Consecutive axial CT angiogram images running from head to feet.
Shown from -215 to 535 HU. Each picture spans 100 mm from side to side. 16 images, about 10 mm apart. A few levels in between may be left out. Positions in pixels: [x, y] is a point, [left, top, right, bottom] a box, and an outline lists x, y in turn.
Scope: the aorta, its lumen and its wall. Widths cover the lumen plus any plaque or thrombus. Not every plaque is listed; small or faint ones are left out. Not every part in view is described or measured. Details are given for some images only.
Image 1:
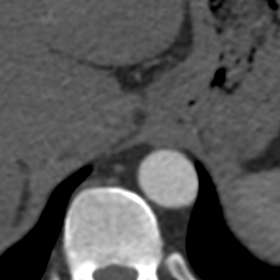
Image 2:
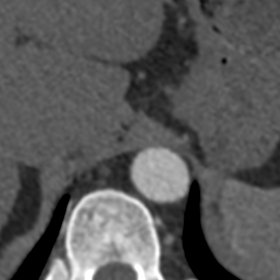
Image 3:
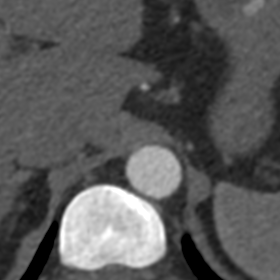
Image 3. Aorta [127, 148, 178, 195]: normal, diameter about 18 mm.
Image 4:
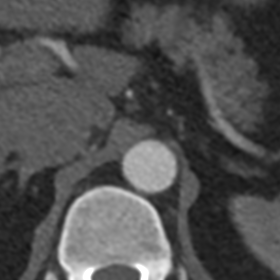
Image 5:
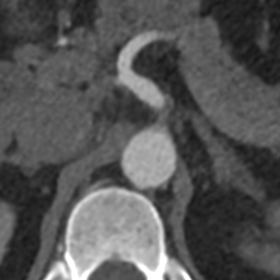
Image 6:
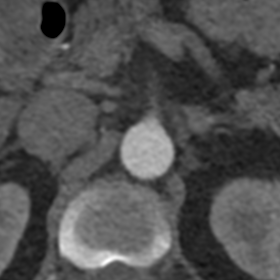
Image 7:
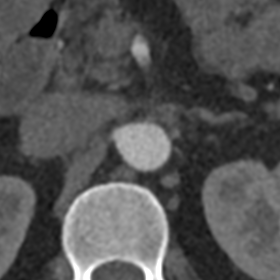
Image 6. Abdominal aorta [121, 121, 171, 177]: normal, measuring 20 by 18 mm.
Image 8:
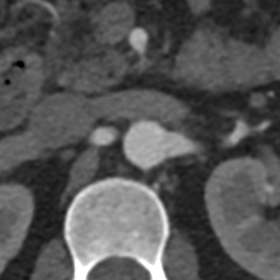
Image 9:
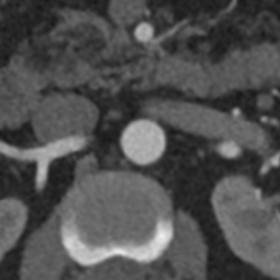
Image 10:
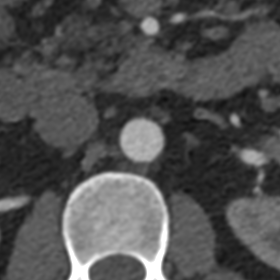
Image 9. Abdominal aorta [123, 121, 163, 162]: unremarkable, about 15 mm across.
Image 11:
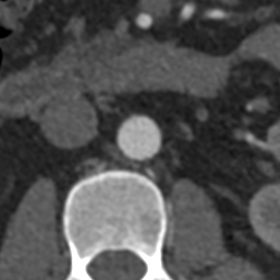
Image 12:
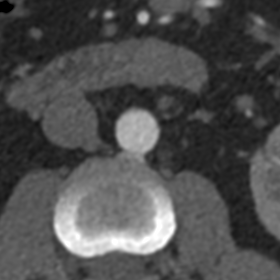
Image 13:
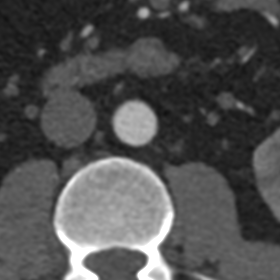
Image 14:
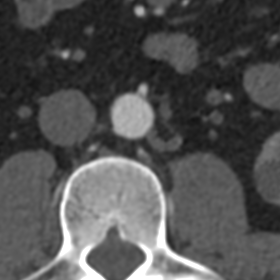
Image 14. Abdominal aorta [112, 95, 150, 135]: unremarkable, diameter about 14 mm.
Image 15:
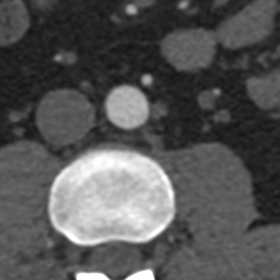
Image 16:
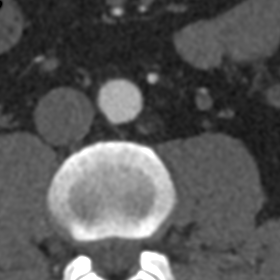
Image 15. Abdominal aorta [108, 87, 147, 126]: normal, measuring 15 by 14 mm.
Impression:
Normal aorta on these images.